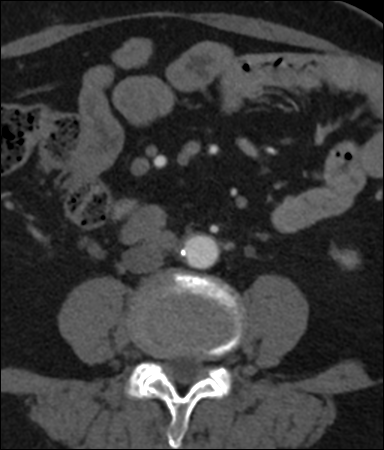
Axial CT angiography image of the abdomen.
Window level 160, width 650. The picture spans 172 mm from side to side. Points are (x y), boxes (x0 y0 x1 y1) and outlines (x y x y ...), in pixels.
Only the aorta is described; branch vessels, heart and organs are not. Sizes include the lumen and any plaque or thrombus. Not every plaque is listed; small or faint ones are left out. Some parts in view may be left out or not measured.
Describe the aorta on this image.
[{"segment": "abdominal aorta", "location": "(180 236 216 267)", "finding": "not aneurysmal, dissected or narrowed", "size": "17 x 14 mm", "contrast-filled lumen": "about 260 HU", "wall calcification": "(183 252), along the right wall"}]